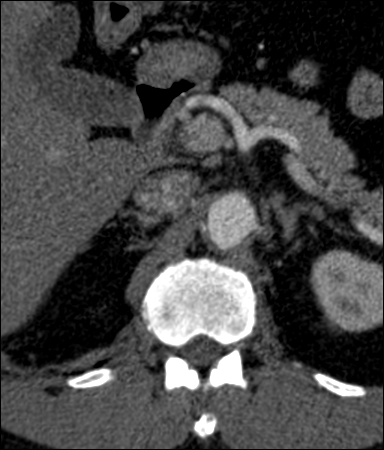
Transverse CT angiography image through the aorta.
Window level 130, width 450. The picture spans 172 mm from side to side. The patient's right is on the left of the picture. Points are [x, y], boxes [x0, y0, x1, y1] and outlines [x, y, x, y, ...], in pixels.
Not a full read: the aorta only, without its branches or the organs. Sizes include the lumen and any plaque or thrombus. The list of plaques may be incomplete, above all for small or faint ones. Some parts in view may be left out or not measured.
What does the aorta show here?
Aorta [201, 195, 254, 252]: not aneurysmal, dissected or narrowed, diameter about 25 mm. Patent lumen: [237, 225]. Non-calcified plaque or thrombus: [211, 243], on the right posterior side; [245, 240], on the left posterior side.